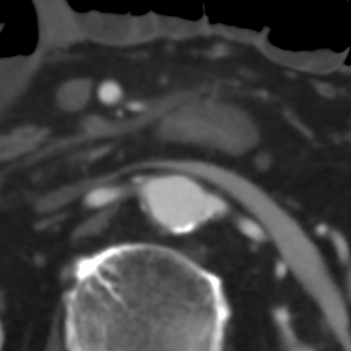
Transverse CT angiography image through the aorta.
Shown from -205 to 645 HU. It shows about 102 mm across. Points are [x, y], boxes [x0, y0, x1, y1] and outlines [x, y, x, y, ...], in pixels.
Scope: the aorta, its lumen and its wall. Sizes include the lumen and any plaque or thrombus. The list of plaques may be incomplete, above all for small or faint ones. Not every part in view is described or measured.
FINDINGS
Aorta [142, 177, 210, 234]: no aneurysm, dissection or stenosis, about 16 mm wide, cut at a slant. Patent lumen: outline [156, 177, 190, 179, 210, 197, 210, 206, 180, 224, 158, 222, 142, 194, 142, 186, 154, 184], near 390 HU. Wall calcification: [188, 227], on the left posterior side.
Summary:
No aneurysm, dissection or stenosis here. Atherosclerosis, with aortic wall calcification.